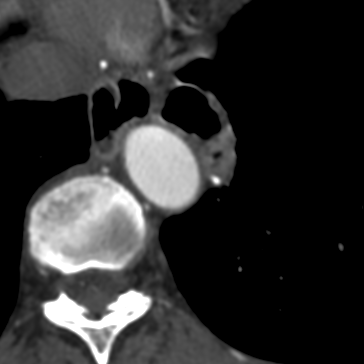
Transverse CT angiography image through the aorta.
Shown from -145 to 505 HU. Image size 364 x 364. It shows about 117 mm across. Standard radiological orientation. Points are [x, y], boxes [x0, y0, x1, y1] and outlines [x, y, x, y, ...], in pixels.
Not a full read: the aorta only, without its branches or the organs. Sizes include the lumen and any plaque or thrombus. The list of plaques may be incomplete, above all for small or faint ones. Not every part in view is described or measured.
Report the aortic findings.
Aorta [125, 125, 196, 207]: not aneurysmal, dissected or narrowed, about 21 mm wide, cut at a slant.